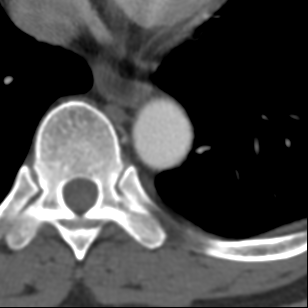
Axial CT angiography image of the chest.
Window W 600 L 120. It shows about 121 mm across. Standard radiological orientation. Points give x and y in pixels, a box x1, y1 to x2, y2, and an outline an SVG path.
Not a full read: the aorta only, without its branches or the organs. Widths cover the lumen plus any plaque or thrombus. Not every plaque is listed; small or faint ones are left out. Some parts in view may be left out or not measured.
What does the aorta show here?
[{"segment": "descending aorta", "location": "x1=134 y1=101 x2=189 y2=167", "finding": "normal", "size": "short axis about 22 mm (oblique cut)"}]